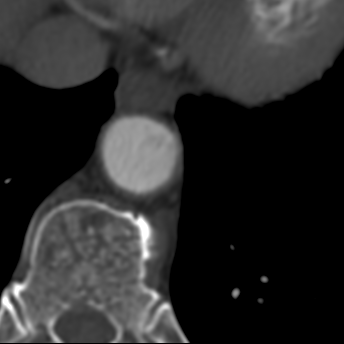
Axial CT angiography image of the aorta.
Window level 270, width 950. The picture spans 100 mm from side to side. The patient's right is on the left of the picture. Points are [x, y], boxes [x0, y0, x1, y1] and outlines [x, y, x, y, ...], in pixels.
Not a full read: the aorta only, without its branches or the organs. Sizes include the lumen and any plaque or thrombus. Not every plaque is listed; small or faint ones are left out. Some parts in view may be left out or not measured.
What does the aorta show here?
Aorta [104, 119, 172, 196]: not aneurysmal, dissected or narrowed, measuring 23 by 20 mm. Patent lumen: about 360 HU.